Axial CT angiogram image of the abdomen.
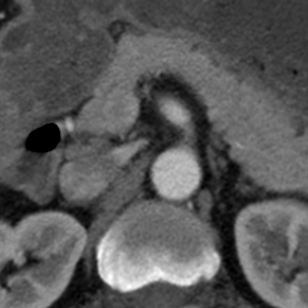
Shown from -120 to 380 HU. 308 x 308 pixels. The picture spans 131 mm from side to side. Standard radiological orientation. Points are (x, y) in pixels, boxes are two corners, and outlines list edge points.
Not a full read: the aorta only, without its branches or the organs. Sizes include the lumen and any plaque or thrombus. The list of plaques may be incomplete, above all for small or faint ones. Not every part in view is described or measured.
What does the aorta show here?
Abdominal aorta outline (172, 151) (185, 151) (190, 154) (198, 168) (196, 186) (183, 197) (164, 195) (153, 181) (155, 163) (163, 154): unremarkable, 21 x 20 mm.